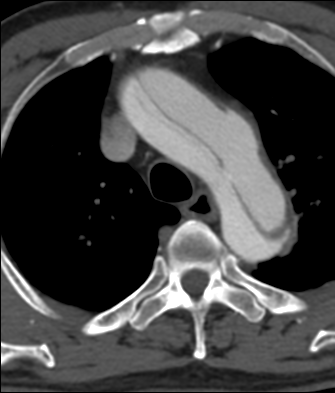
Transverse CT angiogram image through the upper chest.
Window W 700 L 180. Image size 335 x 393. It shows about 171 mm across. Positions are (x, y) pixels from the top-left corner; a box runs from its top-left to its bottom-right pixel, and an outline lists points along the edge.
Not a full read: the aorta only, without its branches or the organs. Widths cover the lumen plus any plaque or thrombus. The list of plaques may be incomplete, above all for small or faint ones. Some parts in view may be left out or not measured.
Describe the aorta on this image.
[{"segment": "aortic arch", "location": "outline (146, 68) (166, 69) (180, 76) (217, 107) (233, 110) (251, 126) (257, 142) (258, 156) (285, 198) (283, 223) (290, 231) (290, 237) (273, 256) (256, 262) (233, 256) (223, 238) (220, 211) (206, 182) (153, 147) (132, 130) (122, 118) (122, 85) (130, 76)", "finding": "dissection, with two lumens", "size": "cut lengthwise, about 37 mm wide", "true lumen": "outline (146, 68) (166, 69) (180, 76) (220, 110) (233, 110) (251, 126) (257, 142) (258, 156) (285, 198) (285, 219) (279, 227) (267, 232) (250, 218) (234, 190) (234, 169) (207, 140) (179, 122) (157, 97) (151, 95) (141, 85) (138, 72), near 290 HU", "false lumen": "(175, 143), about 330 HU"}]